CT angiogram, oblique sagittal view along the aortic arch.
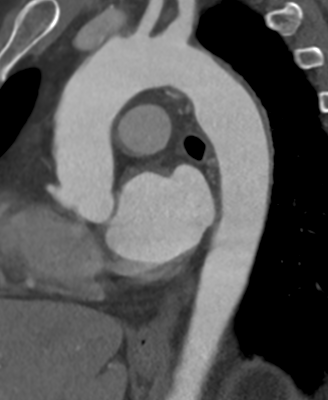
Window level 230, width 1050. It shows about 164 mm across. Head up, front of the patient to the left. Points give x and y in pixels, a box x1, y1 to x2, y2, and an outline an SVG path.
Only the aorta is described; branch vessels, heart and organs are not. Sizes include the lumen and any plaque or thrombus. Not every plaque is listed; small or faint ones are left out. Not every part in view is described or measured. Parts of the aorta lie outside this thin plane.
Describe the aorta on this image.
Aorta from the ascending part to the descending thoracic part outline M116 34L185 39L182 44L245 89L267 141L262 227L197 399H167L222 216L215 148L191 100L170 85L137 92L111 122V192L53 191L60 184L53 140L62 92L99 43Z: no aneurysm, dissection or stenosis, greatest width here about 30 mm.